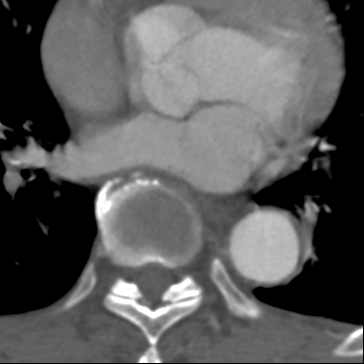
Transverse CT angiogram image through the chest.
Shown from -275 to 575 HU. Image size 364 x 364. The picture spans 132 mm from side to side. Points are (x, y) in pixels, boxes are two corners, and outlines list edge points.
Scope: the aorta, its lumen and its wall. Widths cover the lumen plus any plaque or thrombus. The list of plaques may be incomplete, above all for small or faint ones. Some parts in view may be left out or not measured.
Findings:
Descending thoracic aorta outline (254, 211) (282, 213) (295, 230) (297, 263) (278, 282) (257, 282) (244, 276) (233, 265) (229, 254) (229, 237) (235, 226): not aneurysmal, dissected or narrowed, measuring 27 by 25 mm. Patent lumen: about 340 HU.
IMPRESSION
No aneurysm, dissection or stenosis here.